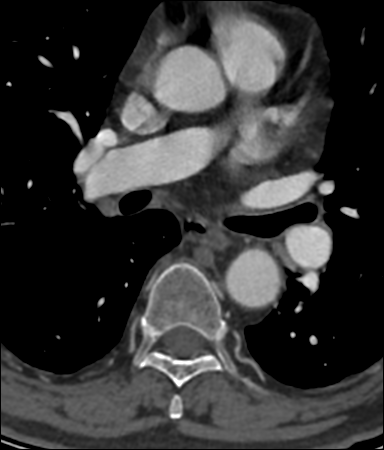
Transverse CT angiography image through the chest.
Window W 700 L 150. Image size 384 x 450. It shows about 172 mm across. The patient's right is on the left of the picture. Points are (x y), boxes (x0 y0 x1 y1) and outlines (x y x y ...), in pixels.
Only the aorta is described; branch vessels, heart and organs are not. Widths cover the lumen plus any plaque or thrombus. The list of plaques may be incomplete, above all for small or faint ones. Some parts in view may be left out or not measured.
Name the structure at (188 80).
Contrast-filled lumen of the ascending aorta.
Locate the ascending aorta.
(155 47 224 110).
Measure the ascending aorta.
32 x 29 mm.
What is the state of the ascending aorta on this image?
Not aneurysmal, dissected or narrowed.
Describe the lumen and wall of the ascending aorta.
Contrast-filled lumen: about 260 HU.
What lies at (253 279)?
Contrast-filled lumen of the descending aorta.
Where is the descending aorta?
(227 249 278 305).
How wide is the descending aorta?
About 24 mm across.
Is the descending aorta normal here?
Not aneurysmal, dissected or narrowed.
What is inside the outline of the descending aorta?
Contrast-filled lumen: near 260 HU.